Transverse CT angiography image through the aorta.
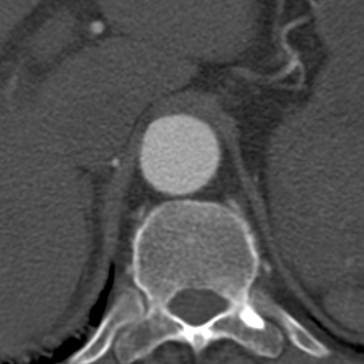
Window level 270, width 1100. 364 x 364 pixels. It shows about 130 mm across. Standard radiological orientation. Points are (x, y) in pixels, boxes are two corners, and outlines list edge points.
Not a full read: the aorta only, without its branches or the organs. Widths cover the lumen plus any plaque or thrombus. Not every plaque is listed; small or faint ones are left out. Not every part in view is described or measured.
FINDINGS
Aorta (140, 115)-(218, 194): single lumen, without aneurysm or stenosis, diameter about 28 mm.
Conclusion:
No aneurysm, dissection or stenosis here.